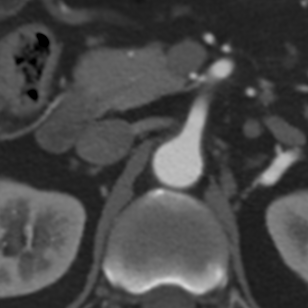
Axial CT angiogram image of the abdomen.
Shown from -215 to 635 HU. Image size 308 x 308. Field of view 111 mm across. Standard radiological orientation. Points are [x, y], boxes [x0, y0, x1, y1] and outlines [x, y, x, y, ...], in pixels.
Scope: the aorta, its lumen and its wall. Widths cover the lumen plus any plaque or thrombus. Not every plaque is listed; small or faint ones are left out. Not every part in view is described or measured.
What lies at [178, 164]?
Lumen of the abdominal aorta.
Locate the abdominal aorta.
[154, 142, 201, 187].
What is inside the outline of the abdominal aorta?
Lumen: about 400 HU.
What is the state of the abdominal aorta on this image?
Single lumen, without aneurysm or stenosis.
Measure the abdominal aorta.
Diameter about 18 mm.